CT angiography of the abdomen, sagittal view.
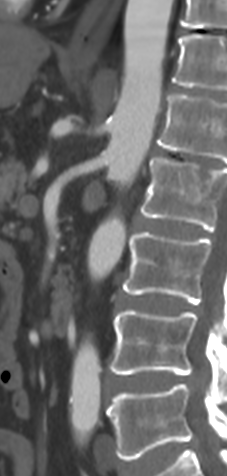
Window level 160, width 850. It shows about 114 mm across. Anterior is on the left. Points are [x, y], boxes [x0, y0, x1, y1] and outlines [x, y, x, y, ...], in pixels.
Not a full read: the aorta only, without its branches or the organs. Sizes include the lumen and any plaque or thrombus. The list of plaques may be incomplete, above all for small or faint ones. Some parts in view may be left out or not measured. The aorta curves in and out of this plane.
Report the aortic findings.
Aorta from the descending thoracic part to the abdominal part outline [129, 0, 171, 0, 171, 3, 159, 63, 159, 99, 149, 144, 133, 174, 127, 180, 118, 180, 107, 177, 110, 167, 102, 164, 100, 158, 101, 151, 112, 139, 112, 133, 105, 128, 106, 115, 116, 110, 125, 83]: single lumen, without aneurysm or stenosis, up to about 21 mm wide on this picture. Wall calcification: [109, 119].
Abdominal aorta [90, 220, 124, 276]: not aneurysmal, dissected or narrowed, up to about 15 mm wide on this picture.
Abdominal aorta [68, 347, 99, 433]: single lumen, without aneurysm or stenosis, greatest width here about 14 mm.